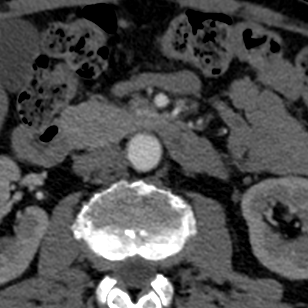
Transverse CT angiography image through the abdomen.
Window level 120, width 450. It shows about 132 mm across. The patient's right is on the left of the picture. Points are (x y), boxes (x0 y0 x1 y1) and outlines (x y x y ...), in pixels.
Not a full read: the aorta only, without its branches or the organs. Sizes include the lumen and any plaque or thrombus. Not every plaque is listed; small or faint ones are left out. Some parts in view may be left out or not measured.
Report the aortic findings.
Abdominal aorta outline (138 133 150 135 160 145 160 157 147 170 139 170 128 159 128 144): not aneurysmal, dissected or narrowed, 16 x 14 mm.